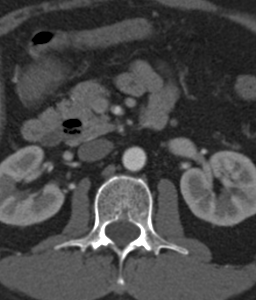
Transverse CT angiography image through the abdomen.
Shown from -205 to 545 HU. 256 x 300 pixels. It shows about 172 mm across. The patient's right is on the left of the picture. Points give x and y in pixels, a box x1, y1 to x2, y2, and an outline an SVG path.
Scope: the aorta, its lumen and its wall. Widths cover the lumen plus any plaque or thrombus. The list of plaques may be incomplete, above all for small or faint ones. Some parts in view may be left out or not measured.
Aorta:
Abdominal aorta x1=124 y1=149 x2=143 y2=168: no aneurysm, dissection or stenosis, 15 x 13 mm. Lumen: about 280 HU.
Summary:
No aneurysm, dissection or stenosis here.